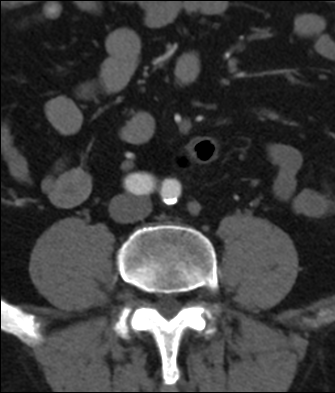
Transverse CT angiography image through the lower abdomen.
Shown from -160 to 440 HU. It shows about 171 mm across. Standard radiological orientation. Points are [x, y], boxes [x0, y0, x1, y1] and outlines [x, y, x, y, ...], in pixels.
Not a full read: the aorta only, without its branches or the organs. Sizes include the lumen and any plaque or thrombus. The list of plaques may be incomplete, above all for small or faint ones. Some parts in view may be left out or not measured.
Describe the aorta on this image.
Right iliac artery: [126, 173, 154, 194]
- finding: single lumen, without aneurysm or stenosis
- size: short axis about 11 mm (oblique cut)
Left iliac artery: [161, 179, 180, 203]
- finding: single lumen, without aneurysm or stenosis
- size: short axis about 10 mm (oblique cut)
- lumen: [171, 188], about 260 HU
- wall calcification: [172, 201], along the posterior wall